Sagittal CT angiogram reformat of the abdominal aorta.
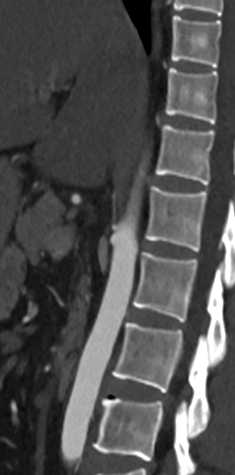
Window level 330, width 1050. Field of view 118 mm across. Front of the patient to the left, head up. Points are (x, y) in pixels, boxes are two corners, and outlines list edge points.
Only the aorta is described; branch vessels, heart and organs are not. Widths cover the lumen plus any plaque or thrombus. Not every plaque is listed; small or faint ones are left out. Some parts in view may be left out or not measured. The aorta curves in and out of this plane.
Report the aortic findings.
[{"segment": "abdominal aorta", "location": "outline (122, 224) (130, 224) (135, 246) (128, 299) (99, 379) (90, 416) (86, 423) (81, 453) (79, 456) (66, 456) (63, 451) (66, 414) (84, 351) (106, 297) (115, 251) (112, 236)", "finding": "normal", "size": "up to about 12 mm wide on this picture"}]